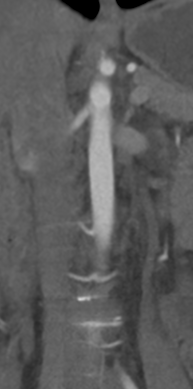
CT angiography of the abdomen, coronal view.
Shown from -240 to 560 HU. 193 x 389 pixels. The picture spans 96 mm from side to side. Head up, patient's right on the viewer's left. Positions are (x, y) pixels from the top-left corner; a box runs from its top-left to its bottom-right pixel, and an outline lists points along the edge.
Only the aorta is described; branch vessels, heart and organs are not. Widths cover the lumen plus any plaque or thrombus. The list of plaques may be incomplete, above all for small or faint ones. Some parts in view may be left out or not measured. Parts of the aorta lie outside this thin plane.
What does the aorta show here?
Abdominal aorta outline (95, 83) (104, 83) (110, 93) (107, 108) (110, 122) (113, 204) (112, 223) (106, 245) (102, 245) (97, 235) (93, 234) (95, 217) (90, 190) (89, 161) (92, 116) (83, 114) (90, 105) (91, 87): unremarkable, cut off-center by this plane.